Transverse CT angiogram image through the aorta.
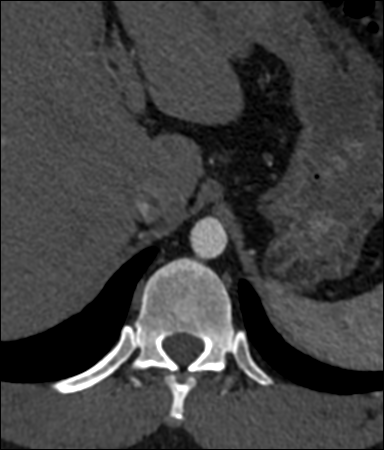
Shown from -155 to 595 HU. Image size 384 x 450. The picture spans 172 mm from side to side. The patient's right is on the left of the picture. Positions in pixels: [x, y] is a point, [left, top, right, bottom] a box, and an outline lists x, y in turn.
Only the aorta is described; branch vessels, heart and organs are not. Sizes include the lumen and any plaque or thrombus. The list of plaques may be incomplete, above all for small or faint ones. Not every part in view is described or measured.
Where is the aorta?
Outline [205, 218, 216, 219, 225, 234, 222, 250, 213, 257, 201, 257, 192, 245, 192, 230].
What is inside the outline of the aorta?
Lumen: about 310 HU.
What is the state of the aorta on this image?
Unremarkable.
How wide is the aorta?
18 x 15 mm.